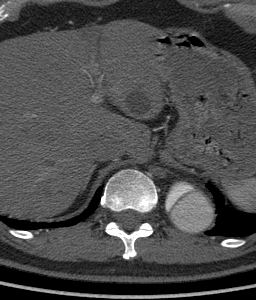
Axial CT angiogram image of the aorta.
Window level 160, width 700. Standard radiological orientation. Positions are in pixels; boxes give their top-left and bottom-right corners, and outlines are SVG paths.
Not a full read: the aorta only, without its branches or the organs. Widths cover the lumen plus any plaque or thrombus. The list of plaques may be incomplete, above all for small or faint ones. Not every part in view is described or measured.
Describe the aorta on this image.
Aorta: x1=165 y1=182 x2=213 y2=232
- finding: dissection
- true lumen: outline M177 182H185L191 185L195 191L190 192L189 190L183 198L180 197L178 199L180 200L179 203L176 202V205L167 211L165 207L167 195L171 187Z, along the right anterior wall, near 290 HU
- false lumen: outline M195 192H199L204 196L212 208L213 216L210 223L202 230L191 232L183 231L175 225L171 218L170 210L177 206L188 193Z, along the left posterior wall, near 190 HU